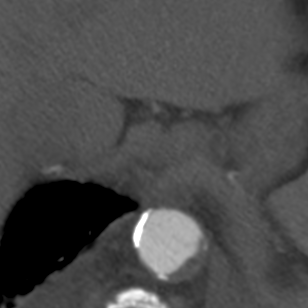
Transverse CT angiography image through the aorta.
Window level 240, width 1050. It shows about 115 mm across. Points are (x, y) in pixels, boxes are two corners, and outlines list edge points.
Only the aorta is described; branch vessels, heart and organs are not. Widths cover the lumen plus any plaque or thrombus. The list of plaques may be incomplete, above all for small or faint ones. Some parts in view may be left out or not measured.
Findings:
Aorta (132, 210)-(206, 281): wall thickened by plaque or thrombus, with at most mild narrowing of the lumen, 30 x 25 mm. Lumen: outline (157, 210) (182, 213) (190, 217) (201, 232) (195, 252) (168, 273) (153, 270) (139, 254) (146, 245) (145, 238) (150, 235) (146, 232) (146, 226), 65% of the cross-section, near 430 HU. Non-calcified wall material: outline (201, 238) (204, 239) (203, 248) (206, 251) (203, 264) (190, 277) (173, 281) (173, 271) (196, 252), along the left posterior wall. Wall calcification: (137, 235), along the right anterior wall.
Conclusion:
Wall thickening (plaque or thrombus) of the aorta. Aortic wall calcification.